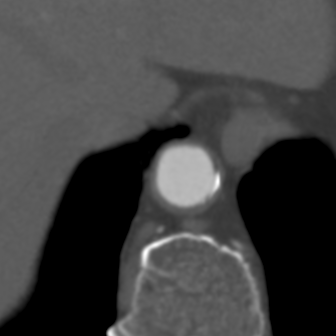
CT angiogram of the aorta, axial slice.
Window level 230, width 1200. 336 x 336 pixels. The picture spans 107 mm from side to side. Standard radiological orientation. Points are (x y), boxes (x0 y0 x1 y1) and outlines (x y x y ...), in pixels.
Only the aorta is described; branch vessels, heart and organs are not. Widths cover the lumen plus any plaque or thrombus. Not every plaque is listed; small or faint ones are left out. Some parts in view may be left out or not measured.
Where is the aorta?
Outline (172 145 201 147 221 173 221 187 201 205 174 205 157 190 159 158).
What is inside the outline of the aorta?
Lumen: near 490 HU. Wall calcification: (217 181), along the left wall.
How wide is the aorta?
About 21 mm across.
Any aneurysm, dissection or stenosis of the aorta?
Single lumen, without aneurysm or stenosis.